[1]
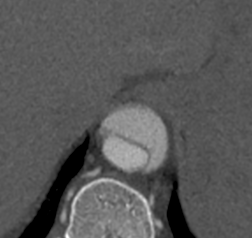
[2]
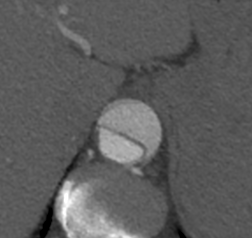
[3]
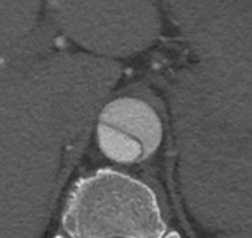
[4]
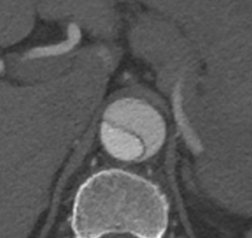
CT angiography of the aorta, axial stack going downward.
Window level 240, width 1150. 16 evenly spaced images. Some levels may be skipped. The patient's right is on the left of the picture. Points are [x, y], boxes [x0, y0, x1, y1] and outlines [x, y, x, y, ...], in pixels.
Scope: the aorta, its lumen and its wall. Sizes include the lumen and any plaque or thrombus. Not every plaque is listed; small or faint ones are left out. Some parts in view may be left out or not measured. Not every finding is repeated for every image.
Image 1. Aorta [100, 104, 167, 171]: dissected, with a true and a false lumen. True lumen: [115, 150], along the right posterior wall. False lumen: [137, 125], along the left anterior wall, about 330 HU.
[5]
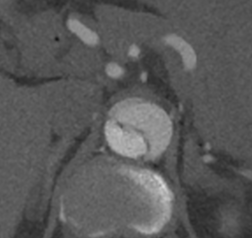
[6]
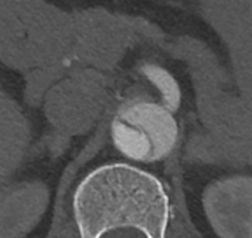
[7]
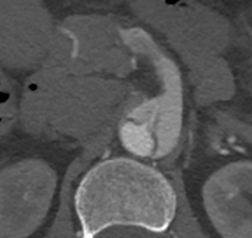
Image 6. Abdominal aorta [112, 93, 178, 161]: dissected, with a true and a false lumen. True lumen: [134, 142], along the right posterior wall. False lumen: [156, 125], on the left anterior side, about 310 HU.
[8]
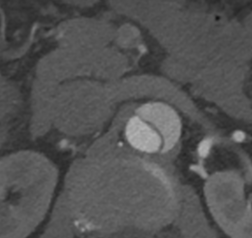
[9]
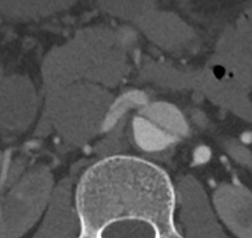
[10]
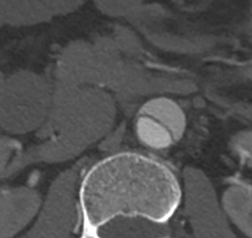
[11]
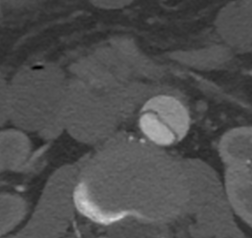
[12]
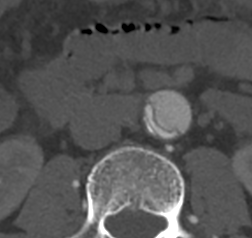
Image 11. Abdominal aorta [138, 95, 188, 145]: dissected, with a true and a false lumen. True lumen: [157, 129], along the right posterior wall. False lumen: [172, 111], on the left anterior side, near 270 HU.
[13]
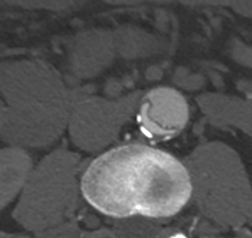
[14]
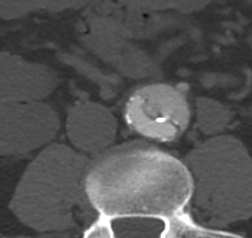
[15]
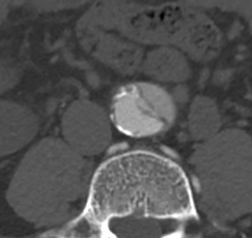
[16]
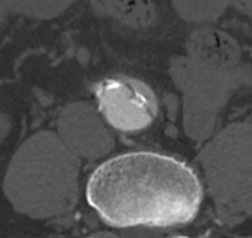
Image 15. Abdominal aorta [108, 83, 174, 136]: dissected, with a true and a false lumen. True lumen: [134, 113], along the right posterior wall. False lumen: [155, 96], on the left anterior side, about 260 HU. Wall calcification: [127, 132], along the right posterior wall.
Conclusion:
Dissection of the aorta, seen from images 1 to 16, widest on image 1. Aortic wall calcification.